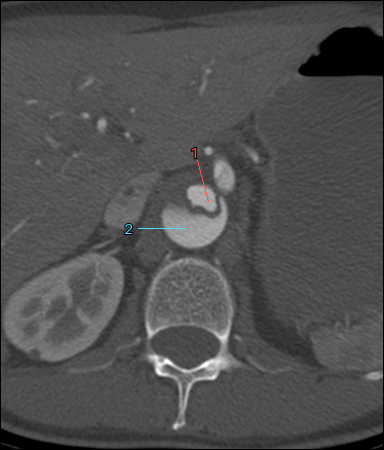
CT angiogram of the abdomen, axial slice.
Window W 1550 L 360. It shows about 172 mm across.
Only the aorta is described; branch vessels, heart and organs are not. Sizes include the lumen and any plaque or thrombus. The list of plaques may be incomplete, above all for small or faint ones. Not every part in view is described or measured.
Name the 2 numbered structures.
1. True lumen of the abdominal aorta.
2. False lumen of the abdominal aorta.
Dissection of the abdominal aorta.